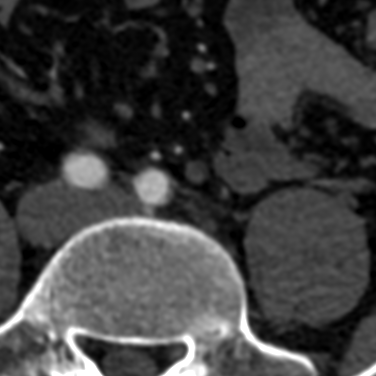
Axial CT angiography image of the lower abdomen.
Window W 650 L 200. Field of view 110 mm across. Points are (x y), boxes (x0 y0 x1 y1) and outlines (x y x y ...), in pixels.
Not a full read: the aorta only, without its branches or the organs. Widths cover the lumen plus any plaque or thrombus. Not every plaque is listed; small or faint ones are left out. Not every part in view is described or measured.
Aorta:
Left iliac artery (159 189): no dissection or stenosis seen.
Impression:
No dissection or stenosis here.